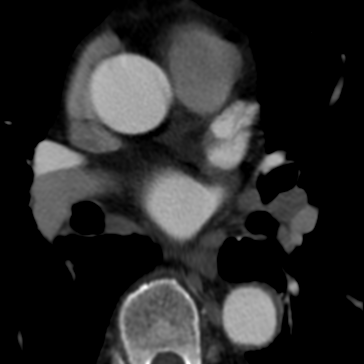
CT angiogram of the chest, axial slice.
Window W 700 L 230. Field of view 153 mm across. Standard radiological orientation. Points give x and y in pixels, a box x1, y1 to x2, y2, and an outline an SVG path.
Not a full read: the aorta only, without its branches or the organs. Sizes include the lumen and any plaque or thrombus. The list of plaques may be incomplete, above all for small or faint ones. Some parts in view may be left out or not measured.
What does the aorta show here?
Proximal ascending aorta x1=90 y1=55 x2=169 y2=132: no aneurysm, dissection or stenosis, measuring 34 by 32 mm.
Descending thoracic aorta x1=224 y1=284 x2=277 y2=342: no aneurysm, dissection or stenosis, about 24 mm across.